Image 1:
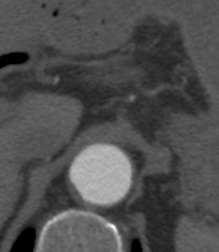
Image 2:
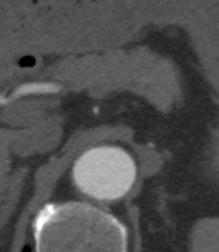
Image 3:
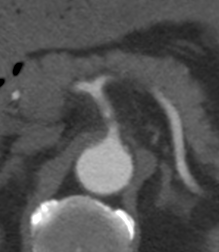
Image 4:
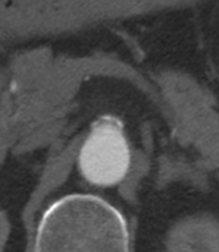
Consecutive axial CT angiogram images running from head to feet.
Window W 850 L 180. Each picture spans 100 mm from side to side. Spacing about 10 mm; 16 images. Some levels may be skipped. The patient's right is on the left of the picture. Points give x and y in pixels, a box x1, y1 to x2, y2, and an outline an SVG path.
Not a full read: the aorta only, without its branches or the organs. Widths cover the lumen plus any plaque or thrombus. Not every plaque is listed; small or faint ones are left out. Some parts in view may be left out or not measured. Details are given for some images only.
Image 4. Aorta x1=80 y1=116 x2=129 y2=182: single lumen, without aneurysm or stenosis, short axis about 22 mm (oblique cut).
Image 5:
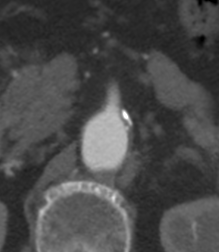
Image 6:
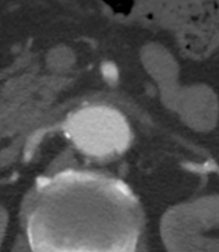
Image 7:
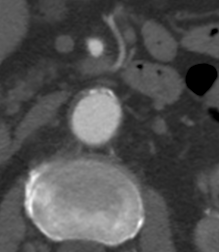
Image 5. Aorta x1=83 y1=105 x2=129 y2=169: no dissection or stenosis seen; the true width is hard to judge on this cut, about 20 mm wide, cut at a slant. Wall calcification: (x=125, y=115), along the left anterior wall.
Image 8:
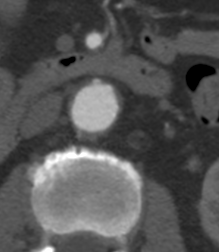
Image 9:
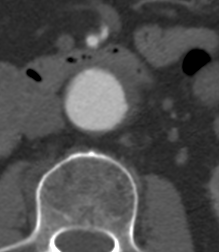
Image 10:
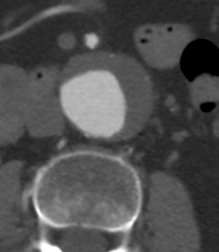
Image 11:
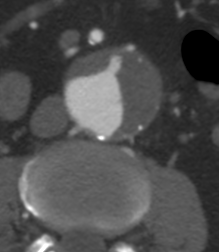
Image 10. Abdominal aorta x1=60 y1=50 x2=152 y2=141: aneurysmal, about 42 mm across. Lumen: (x=94, y=103), on the right posterior side. Non-calcified wall material: (x=135, y=87), along the left anterior wall.
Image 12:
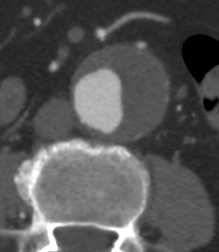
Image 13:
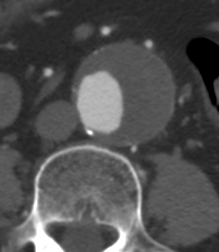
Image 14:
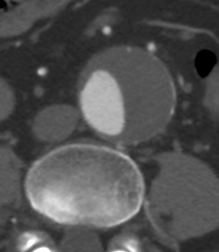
Image 13. Abdominal aorta x1=72 y1=44 x2=173 y2=143: aneurysmal, 46 x 45 mm. Lumen: (x=100, y=102), on the right side. Non-calcified wall material: (x=144, y=88). Wall calcification: (x=90, y=132), along the right posterior wall.
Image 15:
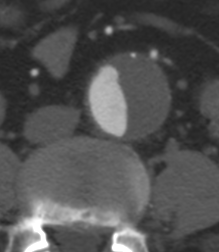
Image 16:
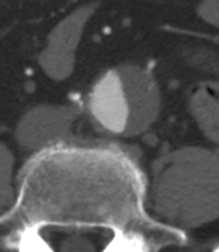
Image 16. Abdominal aorta x1=69 y1=66 x2=158 y2=132: aneurysm, 39 x 30 mm. Lumen: (x=109, y=105), on the right side. Non-calcified wall material: (x=88, y=97), on the right side; (x=134, y=89), along the left wall.
IMPRESSION
Aneurysm of the abdominal aorta, seen from images 9 to 16, widest on image 12 (short axis about 46 mm). Mild dilatation of the aorta, seen on image 1. Calcified and non-calcified wall material.